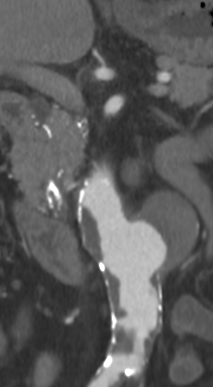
Coronal CT angiography reformat of the abdominal aorta.
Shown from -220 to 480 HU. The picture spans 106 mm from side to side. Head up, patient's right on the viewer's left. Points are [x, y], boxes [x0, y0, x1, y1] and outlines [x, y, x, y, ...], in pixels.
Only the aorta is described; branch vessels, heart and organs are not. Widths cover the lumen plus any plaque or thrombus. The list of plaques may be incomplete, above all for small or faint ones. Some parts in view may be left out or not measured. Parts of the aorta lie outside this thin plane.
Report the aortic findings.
Abdominal aorta outline [95, 171, 110, 173, 112, 186, 118, 195, 119, 202, 103, 204, 102, 207, 94, 209, 83, 207, 82, 204, 78, 212, 78, 200, 82, 203, 84, 197, 83, 194, 79, 194, 80, 188, 88, 178, 93, 176]: single lumen, without aneurysm or stenosis, cut off-center by this plane. Calcified plaque: [82, 193].
Abdominal aorta [76, 190, 199, 307]: aneurysm, greatest width here about 36 mm. Patent lumen: outline [112, 203, 120, 204, 121, 211, 129, 223, 142, 220, 154, 228, 165, 245, 165, 257, 149, 278, 151, 286, 158, 292, 155, 297, 137, 299, 135, 302, 126, 304, 119, 303, 120, 282, 102, 262, 103, 253, 100, 246, 98, 223, 91, 214, 95, 208, 102, 208], near 290 HU. Non-calcified plaque or thrombus: [92, 235]; [113, 284]; [172, 218]. Calcified plaque: [79, 209]; [102, 267].
Abdominal aorta outline [157, 295, 161, 295, 160, 324, 156, 336, 148, 343, 150, 351, 146, 356, 145, 366, 140, 369, 100, 369, 111, 344, 111, 308, 136, 303, 137, 300, 156, 298]: single lumen, without dissection or stenosis; this cut does not show the true width, only partly in this plane. Patent lumen: outline [157, 296, 161, 299, 155, 306, 157, 307, 156, 326, 147, 336, 142, 336, 144, 352, 141, 368, 112, 369, 111, 364, 116, 360, 114, 357, 116, 353, 126, 355, 134, 351, 133, 333, 116, 325, 118, 319, 124, 318, 127, 314, 121, 306]. Non-calcified plaque or thrombus: outline [119, 307, 126, 312, 124, 317, 117, 317, 113, 311]; outline [118, 327, 132, 333, 132, 352, 110, 353, 111, 346, 118, 344, 115, 336, 115, 330]; outline [155, 329, 157, 330, 156, 336, 148, 343, 150, 351, 144, 359, 144, 339]. Calcified plaque: [108, 361]; [113, 340]; [114, 320]; [128, 369]; [159, 307].